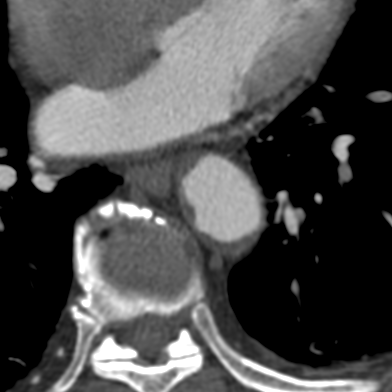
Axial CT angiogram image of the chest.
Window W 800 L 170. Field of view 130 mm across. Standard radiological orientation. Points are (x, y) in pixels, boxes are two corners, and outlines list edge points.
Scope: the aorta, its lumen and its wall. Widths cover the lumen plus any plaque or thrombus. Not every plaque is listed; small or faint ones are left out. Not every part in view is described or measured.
Findings:
Descending thoracic aorta (180, 150)-(258, 250): no aneurysm, dissection or stenosis, short axis about 23 mm (oblique cut). Patent lumen: outline (205, 158) (219, 158) (232, 165) (256, 199) (256, 225) (229, 240) (198, 225) (196, 205) (186, 193) (185, 181), about 320 HU. Non-calcified plaque or thrombus: outline (181, 192) (185, 192) (195, 205) (194, 222) (186, 215), on the right side; outline (201, 150) (215, 150) (217, 156) (205, 157) (186, 180) (181, 180) (182, 165), along the right anterior wall; outline (197, 228) (227, 241) (250, 230) (254, 235) (241, 248) (221, 250) (205, 242) (196, 233), on the posterior side.
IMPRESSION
No aneurysm, dissection or stenosis here. Atherosclerosis, with non-calcified plaque or thrombus.